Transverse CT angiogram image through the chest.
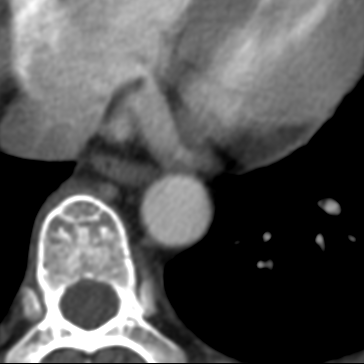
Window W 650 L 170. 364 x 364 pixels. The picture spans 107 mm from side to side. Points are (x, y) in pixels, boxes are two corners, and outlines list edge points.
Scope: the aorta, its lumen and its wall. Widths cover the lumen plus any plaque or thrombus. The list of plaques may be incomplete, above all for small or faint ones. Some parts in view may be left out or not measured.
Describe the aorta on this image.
Descending aorta (143, 175)-(208, 245): normal, about 20 mm across. Lumen: about 260 HU.